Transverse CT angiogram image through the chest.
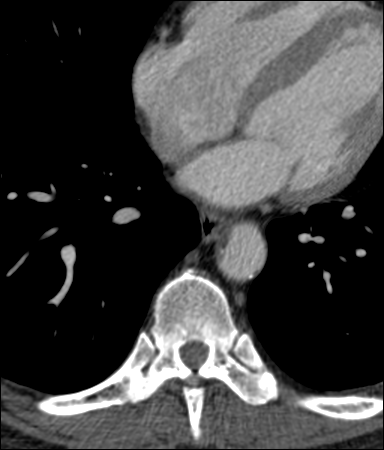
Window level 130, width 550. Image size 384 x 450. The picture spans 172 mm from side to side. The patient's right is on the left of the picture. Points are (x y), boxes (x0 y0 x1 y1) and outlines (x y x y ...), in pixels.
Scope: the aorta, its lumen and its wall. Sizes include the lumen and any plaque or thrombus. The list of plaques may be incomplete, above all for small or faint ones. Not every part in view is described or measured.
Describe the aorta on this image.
Descending thoracic aorta (216 222 266 281): not aneurysmal, dissected or narrowed, about 22 mm wide, cut at a slant. Patent lumen: outline (241 226 251 227 251 230 260 236 263 243 263 260 259 267 249 271 246 276 237 278 230 275 221 264 227 246 233 238 234 228), about 190 HU. Non-calcified plaque or thrombus: outline (228 230 231 230 231 239 225 247 224 257 218 262 216 248), on the right side. Wall calcification: (250 276), along the posterior wall.